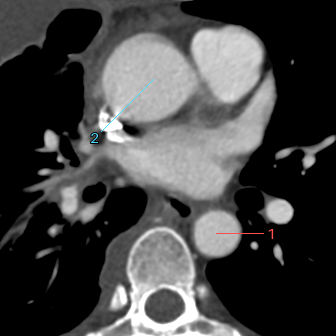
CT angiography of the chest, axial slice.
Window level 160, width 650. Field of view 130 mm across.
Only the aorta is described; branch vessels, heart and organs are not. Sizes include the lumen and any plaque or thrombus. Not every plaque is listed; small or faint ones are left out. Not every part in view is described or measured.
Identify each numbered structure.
1. Patent lumen of the descending thoracic aorta.
2. Patent lumen of the proximal ascending aorta.
No aneurysm, dissection or stenosis here.